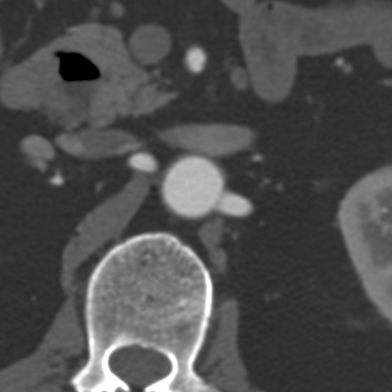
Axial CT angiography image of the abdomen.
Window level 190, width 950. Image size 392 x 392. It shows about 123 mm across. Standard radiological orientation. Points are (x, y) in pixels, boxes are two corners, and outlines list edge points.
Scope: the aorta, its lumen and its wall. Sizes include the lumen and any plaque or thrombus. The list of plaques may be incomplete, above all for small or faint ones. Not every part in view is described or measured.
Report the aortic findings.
[{"segment": "abdominal aorta", "location": "(163, 155)-(224, 216)", "finding": "no aneurysm, dissection or stenosis", "size": "about 20 mm across"}]